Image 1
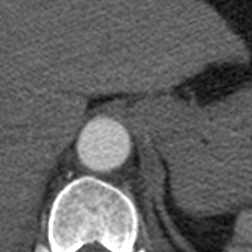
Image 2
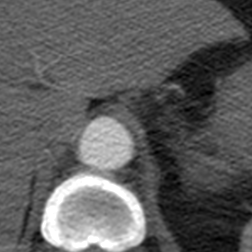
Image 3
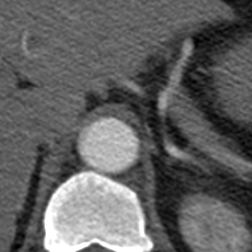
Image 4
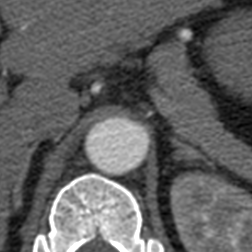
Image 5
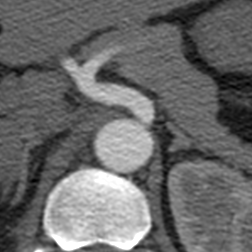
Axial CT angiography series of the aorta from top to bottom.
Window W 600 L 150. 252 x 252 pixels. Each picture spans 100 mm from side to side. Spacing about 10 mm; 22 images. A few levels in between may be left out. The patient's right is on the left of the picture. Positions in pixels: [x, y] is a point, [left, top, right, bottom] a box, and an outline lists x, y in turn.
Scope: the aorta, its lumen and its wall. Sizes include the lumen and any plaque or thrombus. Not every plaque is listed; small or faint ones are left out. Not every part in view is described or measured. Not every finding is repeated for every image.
Image 5. Aorta [96, 108, 153, 171]: single lumen, without aneurysm or stenosis, 26 x 21 mm.
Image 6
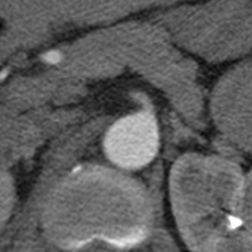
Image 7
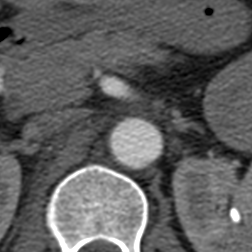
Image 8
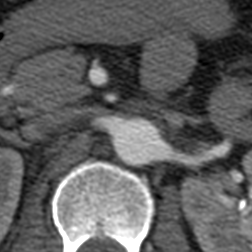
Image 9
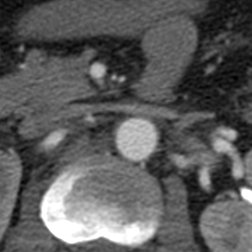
Image 7. Aorta [112, 118, 161, 166]: no aneurysm, dissection or stenosis, 20 x 19 mm.
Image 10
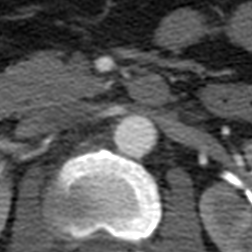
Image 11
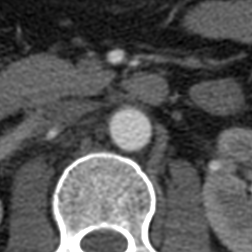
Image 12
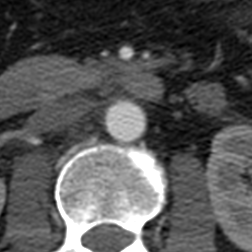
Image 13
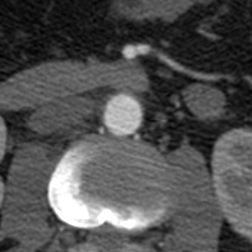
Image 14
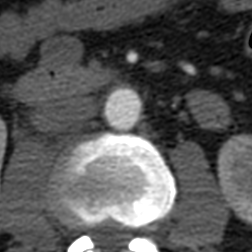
Image 14. Abdominal aorta [105, 88, 139, 129]: not aneurysmal, dissected or narrowed, measuring 17 by 14 mm.
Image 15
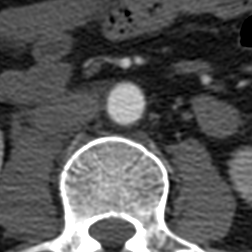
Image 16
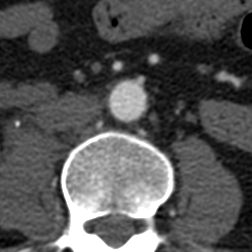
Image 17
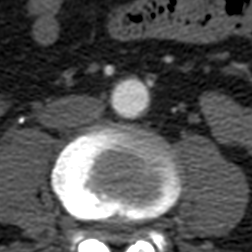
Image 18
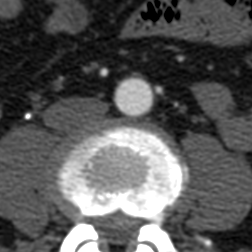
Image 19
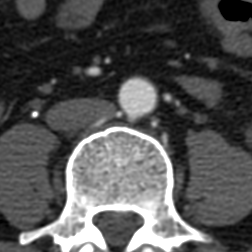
Image 18. Abdominal aorta [117, 80, 151, 114]: single lumen, without aneurysm or stenosis, diameter about 14 mm.
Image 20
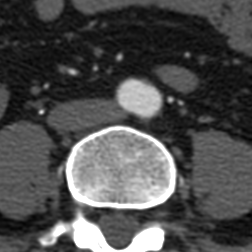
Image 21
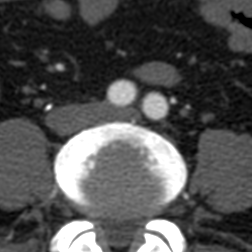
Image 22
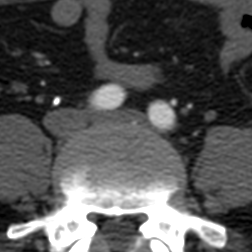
Image 20. Abdominal aorta [118, 80, 160, 116]: single lumen, without aneurysm or stenosis, about 13 mm wide, cut at a slant.
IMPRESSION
No aneurysm, dissection or stenosis on these images.